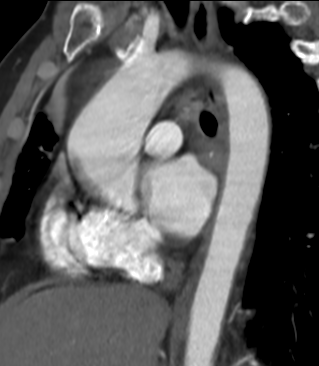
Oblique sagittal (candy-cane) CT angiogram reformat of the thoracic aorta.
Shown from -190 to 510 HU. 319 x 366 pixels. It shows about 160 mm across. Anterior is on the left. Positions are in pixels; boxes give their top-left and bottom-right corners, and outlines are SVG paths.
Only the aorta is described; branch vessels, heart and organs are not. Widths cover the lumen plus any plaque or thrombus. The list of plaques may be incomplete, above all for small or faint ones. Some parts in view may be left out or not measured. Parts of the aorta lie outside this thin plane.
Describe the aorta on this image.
Aorta from the ascending part to the arch outline M150 53L184 56L188 60V71L164 95L148 121L136 152L135 168L140 171L135 173V179H84L85 173L76 168V160L69 151L72 128L124 63Z: no aneurysm, dissection or stenosis, greatest width here about 34 mm.
Aorta from the descending thoracic part to the diaphragm outline M225 68L246 73L255 84L269 105L270 131L266 135L259 191L230 278L209 365H187L192 308L209 254L230 159V133L224 104L227 95L221 78Z: single lumen, without aneurysm or stenosis, greatest width here about 22 mm. Non-calcified wall material: (x=267, y=109).